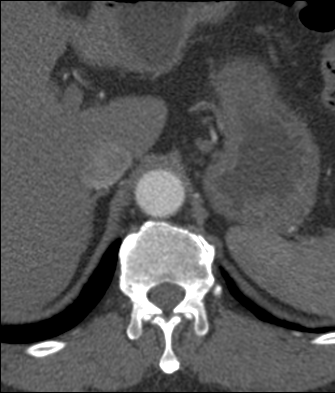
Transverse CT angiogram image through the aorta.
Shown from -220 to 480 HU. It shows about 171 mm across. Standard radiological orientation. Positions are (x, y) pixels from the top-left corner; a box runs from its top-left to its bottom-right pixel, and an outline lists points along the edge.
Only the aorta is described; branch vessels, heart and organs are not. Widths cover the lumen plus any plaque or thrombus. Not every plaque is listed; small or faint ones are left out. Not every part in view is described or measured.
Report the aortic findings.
Aorta (136, 170)-(184, 216): not aneurysmal, dissected or narrowed, diameter about 24 mm. Contrast-filled lumen: near 260 HU.